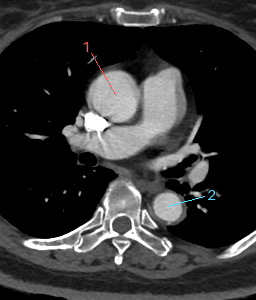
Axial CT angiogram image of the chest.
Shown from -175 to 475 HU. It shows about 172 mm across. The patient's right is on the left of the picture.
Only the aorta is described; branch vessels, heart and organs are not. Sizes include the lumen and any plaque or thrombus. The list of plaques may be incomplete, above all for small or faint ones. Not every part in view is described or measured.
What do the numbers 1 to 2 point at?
1. Patent lumen of the ascending aorta.
2. Patent lumen of the descending aorta.
No aneurysm, dissection or stenosis here.